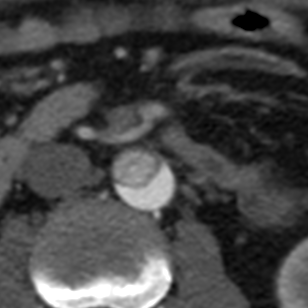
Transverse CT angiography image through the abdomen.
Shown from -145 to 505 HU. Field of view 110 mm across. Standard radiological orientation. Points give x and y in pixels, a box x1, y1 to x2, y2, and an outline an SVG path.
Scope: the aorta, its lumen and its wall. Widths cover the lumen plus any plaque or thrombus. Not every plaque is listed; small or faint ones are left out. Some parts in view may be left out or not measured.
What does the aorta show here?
Abdominal aorta: outline M128 148H145L152 152L173 175V194L158 211L135 209L116 192L112 164L116 156Z
- finding: dissection, with two lumens
- size: 25 x 20 mm
- true lumen: outline M128 152L151 156L157 173L138 186L122 185L114 176V164Z, on the right anterior side
- false lumen: outline M163 163L173 175V193L156 211L135 209L116 191L117 184L138 187L148 182L159 173Z, along the left posterior wall, about 340 HU